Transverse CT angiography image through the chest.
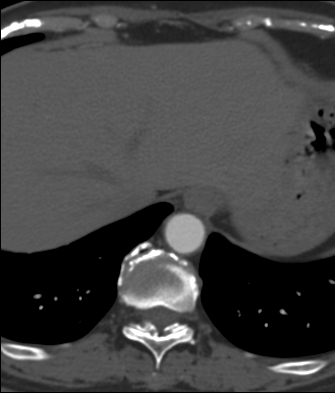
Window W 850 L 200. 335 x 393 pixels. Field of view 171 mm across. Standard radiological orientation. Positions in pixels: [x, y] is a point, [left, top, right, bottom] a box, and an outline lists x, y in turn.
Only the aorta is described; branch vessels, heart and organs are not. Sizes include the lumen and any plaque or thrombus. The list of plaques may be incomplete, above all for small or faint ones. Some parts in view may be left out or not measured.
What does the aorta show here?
[{"segment": "descending aorta", "location": "outline [179, 214, 193, 215, 203, 225, 201, 244, 186, 253, 177, 252, 168, 243, 165, 236, 166, 224, 173, 216]", "finding": "no aneurysm, dissection or stenosis", "size": "21 x 20 mm"}]